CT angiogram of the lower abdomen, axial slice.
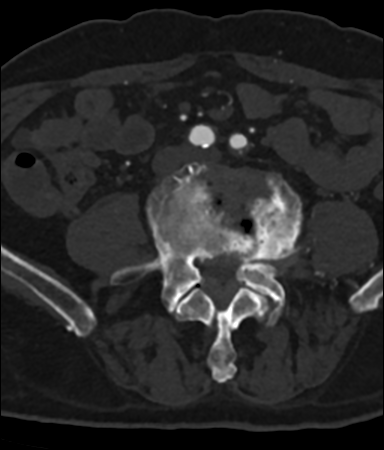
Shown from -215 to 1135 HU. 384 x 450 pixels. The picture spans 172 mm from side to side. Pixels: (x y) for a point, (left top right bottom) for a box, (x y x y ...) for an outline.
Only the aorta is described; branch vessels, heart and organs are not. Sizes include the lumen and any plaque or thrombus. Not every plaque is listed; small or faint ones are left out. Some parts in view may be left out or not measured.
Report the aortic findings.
Right iliac artery (194 129 213 147): single lumen, without aneurysm or stenosis, about 8 mm wide, cut at a slant. Wall calcification: (205 145), along the posterior wall.
Left iliac artery (230 134 248 155): no aneurysm, dissection or stenosis, about 8 mm wide, cut at a slant. Lumen: outline (234 134 243 135 246 145 239 149 232 147 230 142), near 720 HU.